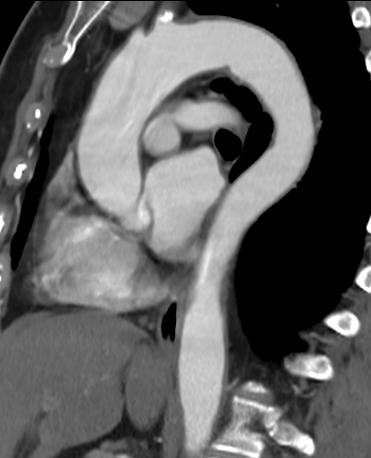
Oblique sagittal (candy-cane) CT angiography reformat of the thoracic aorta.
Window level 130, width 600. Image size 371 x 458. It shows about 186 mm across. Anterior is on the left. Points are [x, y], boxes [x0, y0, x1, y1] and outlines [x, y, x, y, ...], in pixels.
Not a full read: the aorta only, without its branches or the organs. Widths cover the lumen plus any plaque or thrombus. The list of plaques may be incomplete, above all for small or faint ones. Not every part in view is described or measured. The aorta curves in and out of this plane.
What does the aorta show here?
Aorta from the ascending part to the diaphragm [78, 10, 319, 457]: no aneurysm, dissection or stenosis, up to about 31 mm wide on this picture. Non-calcified wall material: [186, 453]; [223, 287]; [314, 114]. Calcified plaque: [170, 16].